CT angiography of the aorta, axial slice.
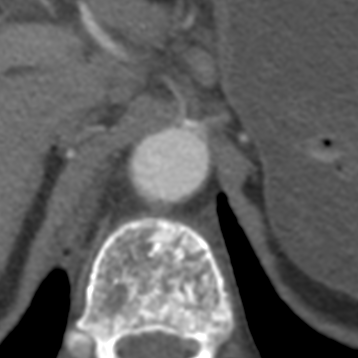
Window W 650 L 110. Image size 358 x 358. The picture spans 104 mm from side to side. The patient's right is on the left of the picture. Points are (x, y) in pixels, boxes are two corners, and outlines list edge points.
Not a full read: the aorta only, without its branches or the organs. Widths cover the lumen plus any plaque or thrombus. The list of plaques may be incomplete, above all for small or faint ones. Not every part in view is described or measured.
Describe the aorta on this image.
[{"segment": "aorta", "location": "outline (182, 119) (197, 119) (202, 124) (202, 141) (209, 152) (204, 180) (178, 201) (148, 198) (131, 177) (136, 147) (148, 135) (176, 126)", "finding": "no aneurysm, dissection or stenosis", "size": "diameter about 23 mm", "patent lumen": "about 230 HU"}]